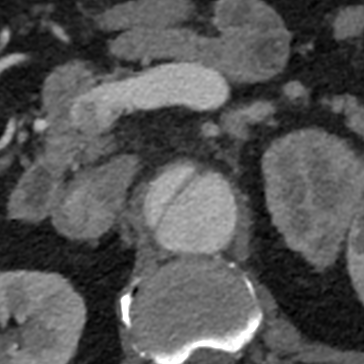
Transverse CT angiography image through the aorta.
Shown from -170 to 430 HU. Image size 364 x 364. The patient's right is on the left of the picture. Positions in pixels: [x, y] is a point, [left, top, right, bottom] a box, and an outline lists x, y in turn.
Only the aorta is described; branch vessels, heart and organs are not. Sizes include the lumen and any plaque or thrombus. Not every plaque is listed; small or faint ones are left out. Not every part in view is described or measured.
Aorta:
Aorta outline [186, 162, 200, 173, 219, 173, 229, 183, 238, 208, 235, 232, 217, 255, 177, 255, 163, 248, 151, 228, 140, 218, 140, 194, 149, 183, 168, 166]: dissection. True lumen: outline [186, 162, 194, 167, 192, 183, 184, 191, 180, 188, 176, 192, 179, 198, 171, 209, 155, 228, 149, 227, 142, 213, 149, 183, 168, 166], along the right anterior wall. False lumen: [202, 220], on the left posterior side, near 210 HU.
Conclusion:
Dissection of the aorta.